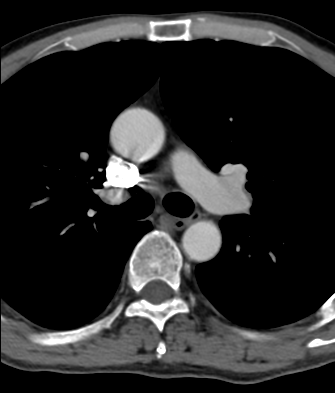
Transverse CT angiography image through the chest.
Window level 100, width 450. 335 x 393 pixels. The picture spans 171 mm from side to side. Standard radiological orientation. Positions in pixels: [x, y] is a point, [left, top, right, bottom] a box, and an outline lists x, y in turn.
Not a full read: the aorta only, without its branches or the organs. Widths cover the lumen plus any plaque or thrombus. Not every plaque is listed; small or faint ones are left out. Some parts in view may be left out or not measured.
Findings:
Ascending aorta [111, 109, 163, 161]: not aneurysmal, dissected or narrowed, diameter about 27 mm. Contrast-filled lumen: about 200 HU.
Descending aorta [182, 221, 219, 260]: no aneurysm, dissection or stenosis, about 20 mm across.
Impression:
No aneurysm, dissection or stenosis here.